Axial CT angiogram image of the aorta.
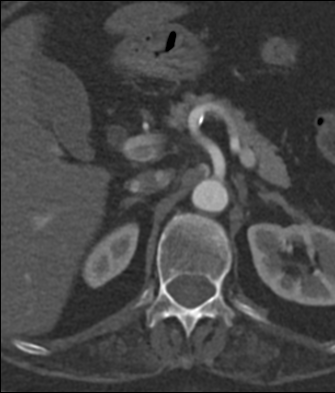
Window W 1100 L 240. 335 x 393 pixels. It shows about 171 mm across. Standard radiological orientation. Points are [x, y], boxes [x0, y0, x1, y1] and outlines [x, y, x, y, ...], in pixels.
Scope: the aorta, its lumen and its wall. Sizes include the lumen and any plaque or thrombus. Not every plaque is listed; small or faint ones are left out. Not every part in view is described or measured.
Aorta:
Aorta [193, 179, 227, 210]: not aneurysmal, dissected or narrowed, about 17 mm across.
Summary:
No aneurysm, dissection or stenosis here.